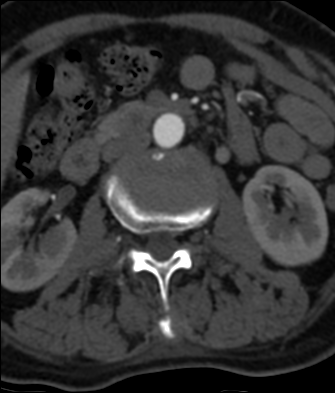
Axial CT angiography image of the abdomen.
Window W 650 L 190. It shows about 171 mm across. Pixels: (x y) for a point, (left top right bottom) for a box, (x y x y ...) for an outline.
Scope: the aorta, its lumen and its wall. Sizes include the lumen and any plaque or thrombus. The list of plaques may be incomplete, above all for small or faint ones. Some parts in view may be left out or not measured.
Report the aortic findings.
Abdominal aorta: (155 114 182 146)
- finding: not aneurysmal, dissected or narrowed
- size: measuring 17 by 14 mm
- patent lumen: near 330 HU